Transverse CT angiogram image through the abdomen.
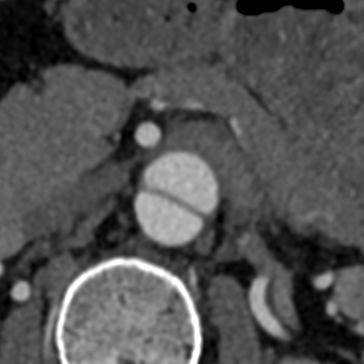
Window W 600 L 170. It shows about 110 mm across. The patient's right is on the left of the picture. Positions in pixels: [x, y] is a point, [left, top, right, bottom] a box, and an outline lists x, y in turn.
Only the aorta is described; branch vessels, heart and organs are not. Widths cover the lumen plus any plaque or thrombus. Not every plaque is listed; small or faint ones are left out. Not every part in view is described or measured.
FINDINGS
Abdominal aorta outline [166, 154, 192, 154, 208, 168, 215, 181, 215, 204, 204, 214, 200, 228, 183, 242, 161, 242, 152, 237, 143, 228, 136, 210, 136, 199, 145, 186, 145, 173]: dissection, measuring 28 by 23 mm. True lumen: outline [141, 192, 183, 207, 201, 221, 200, 228, 183, 242, 161, 242, 152, 237, 138, 219, 136, 200], on the right posterior side, about 280 HU. False lumen: outline [166, 154, 192, 154, 208, 168, 215, 182, 215, 203, 208, 211, 201, 211, 164, 189, 147, 186, 145, 173], on the left anterior side, near 270 HU.
Summary:
Dissection of the abdominal aorta.